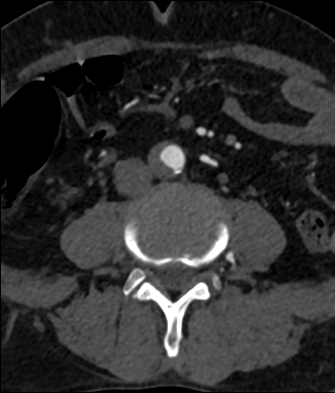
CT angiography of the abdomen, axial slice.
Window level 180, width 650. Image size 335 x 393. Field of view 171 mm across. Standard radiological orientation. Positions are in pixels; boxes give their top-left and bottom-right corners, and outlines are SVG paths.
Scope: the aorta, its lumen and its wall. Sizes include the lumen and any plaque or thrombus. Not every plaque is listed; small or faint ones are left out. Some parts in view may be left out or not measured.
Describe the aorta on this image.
Abdominal aorta x1=148 y1=143 x2=184 y2=177: dissected, with a true and a false lumen, measuring 19 by 18 mm. True lumen: (x=171, y=155), on the left anterior side, about 340 HU. False lumen: outline M160 143H165L166 146L159 153V159L173 169L175 175L171 177L155 175L148 165L149 152Z, along the right wall, near 60 HU.